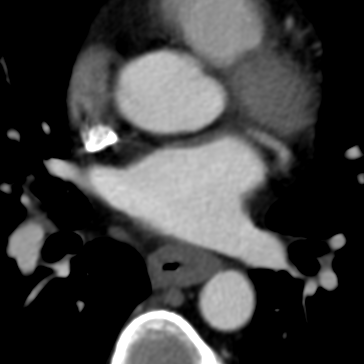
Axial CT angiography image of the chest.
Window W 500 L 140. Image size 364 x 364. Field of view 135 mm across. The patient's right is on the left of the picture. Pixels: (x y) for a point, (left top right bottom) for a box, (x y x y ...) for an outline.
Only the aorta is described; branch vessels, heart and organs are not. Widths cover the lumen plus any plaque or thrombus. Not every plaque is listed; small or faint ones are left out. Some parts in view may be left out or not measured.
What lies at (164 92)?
Lumen of the proximal ascending aorta.
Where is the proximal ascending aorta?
(117 51 224 131).
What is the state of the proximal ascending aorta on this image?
No dissection or stenosis seen; the true width is hard to judge on this cut.
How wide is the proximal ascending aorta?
Short axis about 30 mm (oblique cut).
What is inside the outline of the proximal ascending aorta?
Lumen: near 250 HU.
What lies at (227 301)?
Lumen of the descending aorta.
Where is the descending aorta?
(200 271 251 328).
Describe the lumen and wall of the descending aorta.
Lumen: about 250 HU.
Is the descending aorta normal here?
Not aneurysmal, dissected or narrowed.
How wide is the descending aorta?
About 21 mm across.